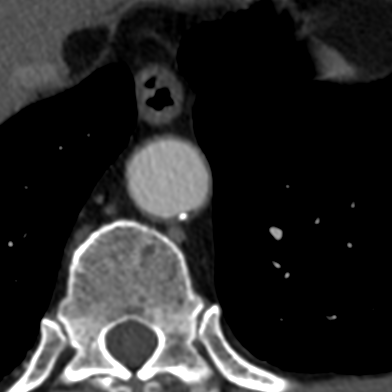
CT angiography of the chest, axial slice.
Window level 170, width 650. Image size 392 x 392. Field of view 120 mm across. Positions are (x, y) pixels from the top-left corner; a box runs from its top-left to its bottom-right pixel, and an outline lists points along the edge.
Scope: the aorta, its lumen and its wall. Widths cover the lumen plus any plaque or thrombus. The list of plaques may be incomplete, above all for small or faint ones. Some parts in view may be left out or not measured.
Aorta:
Descending aorta (131, 141)-(205, 215): single lumen, without aneurysm or stenosis, measuring 24 by 23 mm. Contrast-filled lumen: near 250 HU.
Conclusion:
No aneurysm, dissection or stenosis here.